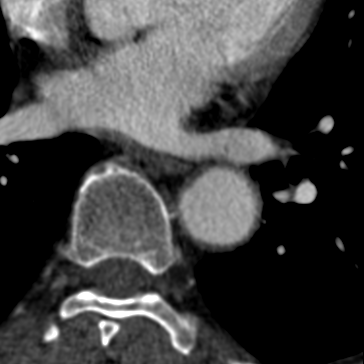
Axial CT angiography image of the chest.
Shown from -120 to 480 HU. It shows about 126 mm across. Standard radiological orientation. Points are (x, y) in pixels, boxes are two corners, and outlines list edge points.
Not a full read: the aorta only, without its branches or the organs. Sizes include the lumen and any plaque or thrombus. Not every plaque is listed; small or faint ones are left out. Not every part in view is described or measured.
FINDINGS
Descending thoracic aorta (180, 169)-(256, 243): not aneurysmal, dissected or narrowed, measuring 27 by 26 mm.
IMPRESSION
No aneurysm, dissection or stenosis here.